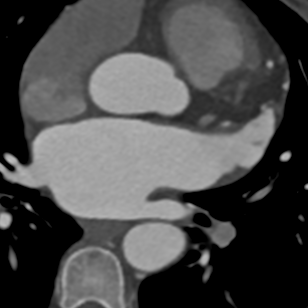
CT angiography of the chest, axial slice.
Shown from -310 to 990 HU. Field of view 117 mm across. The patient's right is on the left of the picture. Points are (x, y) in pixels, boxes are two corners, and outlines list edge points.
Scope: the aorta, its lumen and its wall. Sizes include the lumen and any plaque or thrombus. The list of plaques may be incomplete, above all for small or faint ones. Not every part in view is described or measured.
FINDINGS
Proximal ascending aorta (92, 55)-(186, 112): normal, about 22 mm wide, cut at a slant.
Descending aorta (125, 225)-(181, 268): normal, about 17 mm wide, cut at a slant.
Conclusion:
Normal aorta here.